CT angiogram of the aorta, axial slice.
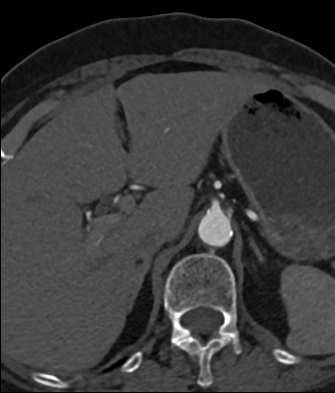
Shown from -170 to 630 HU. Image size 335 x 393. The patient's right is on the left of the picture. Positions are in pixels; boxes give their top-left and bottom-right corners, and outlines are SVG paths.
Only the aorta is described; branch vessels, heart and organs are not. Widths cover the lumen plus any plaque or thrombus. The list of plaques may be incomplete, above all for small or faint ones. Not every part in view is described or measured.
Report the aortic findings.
Aorta x1=199 y1=206 x2=231 y2=245: no aneurysm, dissection or stenosis.